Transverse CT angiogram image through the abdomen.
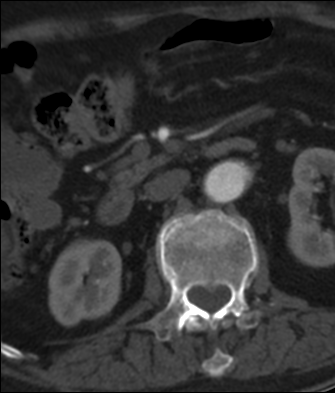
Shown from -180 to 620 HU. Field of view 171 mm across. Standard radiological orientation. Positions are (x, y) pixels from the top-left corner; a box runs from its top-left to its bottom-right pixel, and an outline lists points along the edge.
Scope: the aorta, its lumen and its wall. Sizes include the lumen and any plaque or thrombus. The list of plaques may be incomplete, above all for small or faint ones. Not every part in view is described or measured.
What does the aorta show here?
Abdominal aorta outline (233, 159) (243, 160) (251, 167) (252, 181) (248, 189) (232, 202) (216, 203) (203, 191) (203, 178) (214, 165): no aneurysm, dissection or stenosis, short axis about 21 mm (oblique cut).